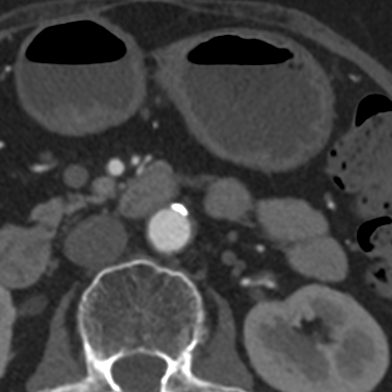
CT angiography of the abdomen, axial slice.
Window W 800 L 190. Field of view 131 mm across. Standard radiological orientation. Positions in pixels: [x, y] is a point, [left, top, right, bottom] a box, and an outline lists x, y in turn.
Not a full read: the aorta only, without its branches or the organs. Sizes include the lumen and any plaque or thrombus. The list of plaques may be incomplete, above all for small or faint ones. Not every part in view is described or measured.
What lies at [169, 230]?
Patent lumen of the abdominal aorta.
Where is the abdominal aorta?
[151, 201, 196, 249].
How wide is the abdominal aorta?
Measuring 17 by 14 mm.
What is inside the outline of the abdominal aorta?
Patent lumen: outline [169, 209, 186, 216, 188, 236, 179, 247, 162, 249, 151, 238, 151, 222, 160, 211]. Calcified plaque: [178, 207], on the anterior side.
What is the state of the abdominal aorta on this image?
Not aneurysmal, dissected or narrowed.